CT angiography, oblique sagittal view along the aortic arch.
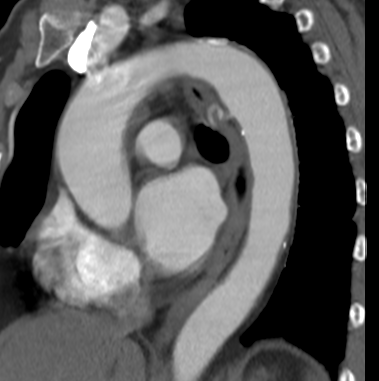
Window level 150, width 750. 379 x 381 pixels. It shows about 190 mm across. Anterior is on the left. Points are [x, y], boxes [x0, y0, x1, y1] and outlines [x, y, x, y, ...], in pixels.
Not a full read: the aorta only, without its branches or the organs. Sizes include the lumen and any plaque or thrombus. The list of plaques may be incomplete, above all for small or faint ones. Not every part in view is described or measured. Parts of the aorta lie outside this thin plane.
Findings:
Aorta from the ascending part to the diaphragm [58, 38, 299, 380]: single lumen, without aneurysm or stenosis, greatest width here about 32 mm. Non-calcified plaque or thrombus: outline [245, 236, 247, 237, 246, 244, 239, 259, 236, 260, 235, 256]; [288, 234]; outline [284, 105, 290, 111, 290, 122, 295, 134, 296, 153, 299, 158, 299, 186, 296, 188, 298, 206, 292, 209, 289, 206, 294, 181, 294, 163]. Wall calcification: [213, 42]; [243, 132].
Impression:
No aneurysm, dissection or stenosis here. Atherosclerosis, with calcified plaque and non-calcified plaque or thrombus.